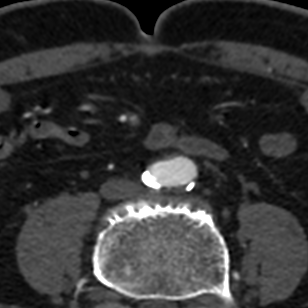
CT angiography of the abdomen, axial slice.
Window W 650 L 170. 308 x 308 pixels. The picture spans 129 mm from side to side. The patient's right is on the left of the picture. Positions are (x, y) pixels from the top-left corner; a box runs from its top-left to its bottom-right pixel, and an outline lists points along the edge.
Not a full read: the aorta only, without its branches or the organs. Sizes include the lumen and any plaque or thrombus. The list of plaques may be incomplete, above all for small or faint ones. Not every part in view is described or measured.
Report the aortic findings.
Abdominal aorta: (146, 155)-(194, 188)
- finding: no aneurysm, dissection or stenosis
- size: short axis about 13 mm, close to where it divides
- patent lumen: near 330 HU
- wall calcification: (149, 182), along the right posterior wall